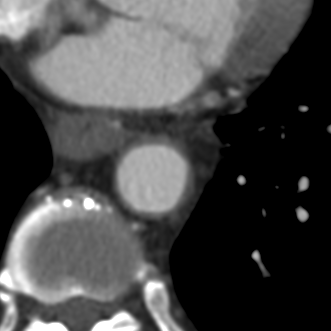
Transverse CT angiography image through the chest.
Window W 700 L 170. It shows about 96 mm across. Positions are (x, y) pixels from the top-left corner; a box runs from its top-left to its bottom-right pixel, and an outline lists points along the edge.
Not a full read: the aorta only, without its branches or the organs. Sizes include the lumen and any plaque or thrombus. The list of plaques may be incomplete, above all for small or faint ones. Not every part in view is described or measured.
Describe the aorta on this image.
Descending aorta (113, 139)-(192, 218): no aneurysm, dissection or stenosis, diameter about 24 mm.